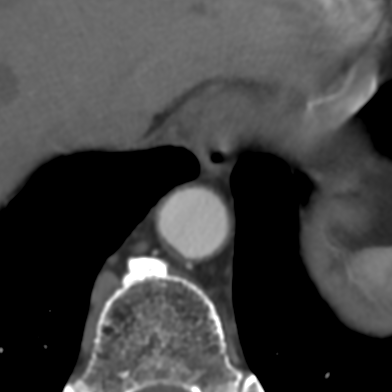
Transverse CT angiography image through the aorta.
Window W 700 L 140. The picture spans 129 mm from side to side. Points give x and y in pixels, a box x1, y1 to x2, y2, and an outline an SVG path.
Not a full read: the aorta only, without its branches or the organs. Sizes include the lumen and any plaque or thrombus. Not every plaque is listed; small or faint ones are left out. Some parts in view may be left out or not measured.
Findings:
Aorta x1=157 y1=188 x2=228 y2=260: single lumen, without aneurysm or stenosis, diameter about 24 mm. Non-calcified wall material: outline M160 238L181 253L183 259L170 256L161 247Z, on the right posterior side, near 20 HU.
Summary:
No aneurysm, dissection or stenosis here. Atherosclerosis, with non-calcified plaque or thrombus.